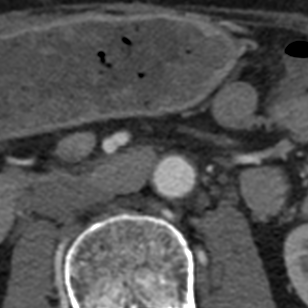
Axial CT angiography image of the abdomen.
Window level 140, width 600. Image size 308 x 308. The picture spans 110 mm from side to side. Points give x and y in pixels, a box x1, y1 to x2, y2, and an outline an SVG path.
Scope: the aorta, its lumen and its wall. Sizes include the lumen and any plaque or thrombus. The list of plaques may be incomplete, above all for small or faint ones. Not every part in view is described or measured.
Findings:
Abdominal aorta x1=155 y1=157 x2=194 y2=196: single lumen, without aneurysm or stenosis, 14 x 14 mm.
IMPRESSION
No aneurysm, dissection or stenosis here.